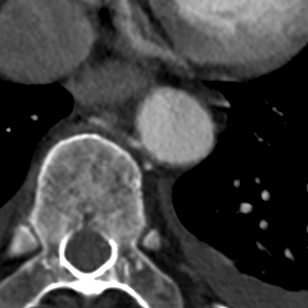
CT angiogram of the chest, axial slice.
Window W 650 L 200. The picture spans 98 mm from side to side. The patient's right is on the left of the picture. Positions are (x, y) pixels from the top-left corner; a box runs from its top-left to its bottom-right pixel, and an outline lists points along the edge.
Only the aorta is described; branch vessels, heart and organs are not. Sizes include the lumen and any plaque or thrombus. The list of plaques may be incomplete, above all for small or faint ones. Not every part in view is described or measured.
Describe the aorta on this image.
Descending aorta outline (158, 90) (183, 94) (207, 114) (211, 143) (200, 156) (188, 160) (159, 158) (142, 143) (138, 116): not aneurysmal, dissected or narrowed, 25 x 21 mm. Patent lumen: about 280 HU.